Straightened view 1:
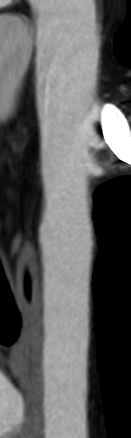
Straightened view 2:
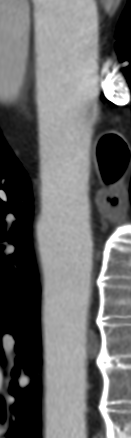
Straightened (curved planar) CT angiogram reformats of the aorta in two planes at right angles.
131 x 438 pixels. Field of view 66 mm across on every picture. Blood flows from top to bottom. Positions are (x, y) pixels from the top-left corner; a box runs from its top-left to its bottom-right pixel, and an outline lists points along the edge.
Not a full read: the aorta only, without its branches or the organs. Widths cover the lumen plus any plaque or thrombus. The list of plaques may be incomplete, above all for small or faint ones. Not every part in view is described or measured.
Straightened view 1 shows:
Aorta from the ascending part to the descending thoracic part: outline (29, 0) (93, 0) (97, 24) (94, 97) (100, 105) (91, 131) (89, 151) (93, 167) (86, 185) (92, 243) (87, 287) (86, 437) (45, 437) (44, 432) (44, 263) (39, 232) (46, 192) (36, 92) (37, 14)
- finding: single lumen, without aneurysm or stenosis
- size: up to about 31 mm wide on this picture
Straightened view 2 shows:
Aorta from the ascending part to the descending thoracic part: outline (33, 0) (94, 0) (97, 8) (99, 80) (95, 98) (96, 114) (90, 133) (86, 192) (92, 242) (90, 295) (85, 320) (84, 427) (86, 437) (46, 437) (45, 432) (44, 272) (37, 236) (37, 224) (42, 210) (42, 180)
- finding: not aneurysmal, dissected or narrowed
- size: up to about 32 mm wide on this picture
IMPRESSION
No aneurysm, dissection or stenosis here.